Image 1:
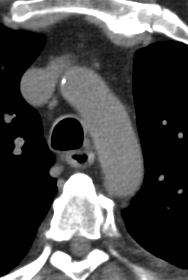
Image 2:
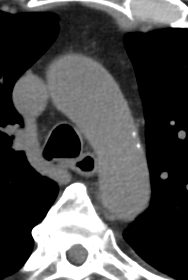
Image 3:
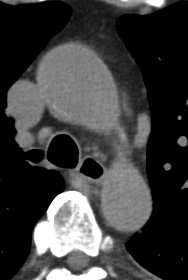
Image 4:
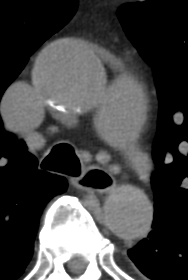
Axial CT series of the aorta from top to bottom.
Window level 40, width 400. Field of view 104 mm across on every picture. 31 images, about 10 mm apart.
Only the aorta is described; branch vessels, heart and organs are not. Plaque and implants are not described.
Images 1-4 pass through the ascending aorta, aortic arch and descending aorta.
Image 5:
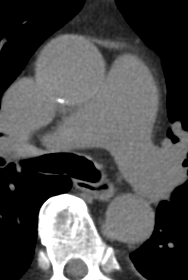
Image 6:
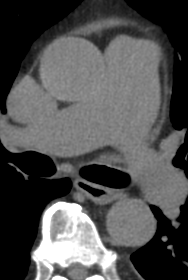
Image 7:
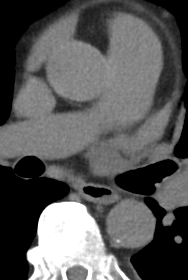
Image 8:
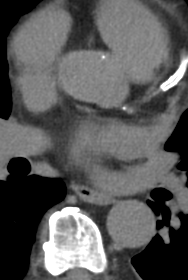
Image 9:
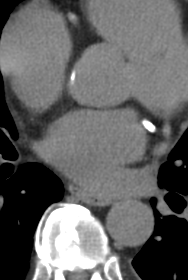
Images 5-9 pass through the ascending aorta and descending aorta.
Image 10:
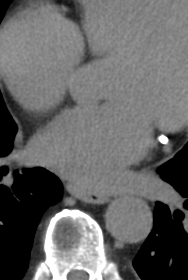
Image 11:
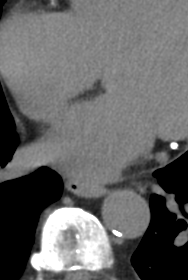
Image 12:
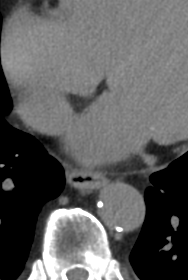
Images 10-12 pass through the proximal ascending aorta and descending aorta.
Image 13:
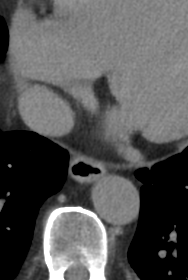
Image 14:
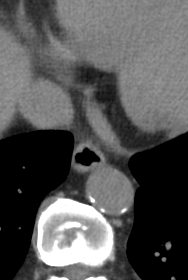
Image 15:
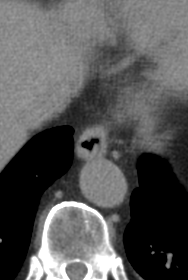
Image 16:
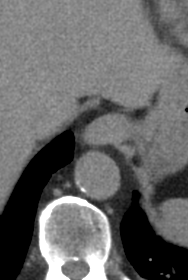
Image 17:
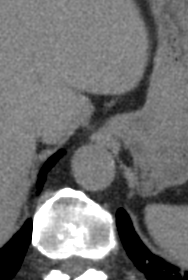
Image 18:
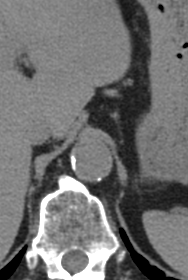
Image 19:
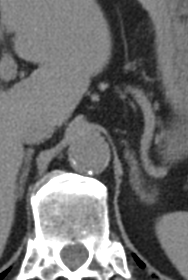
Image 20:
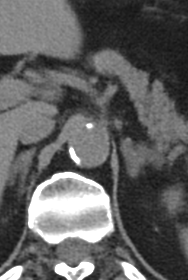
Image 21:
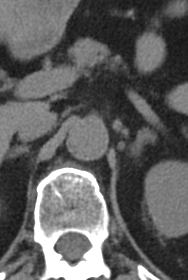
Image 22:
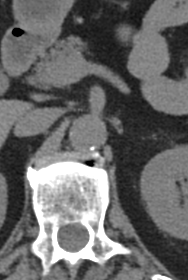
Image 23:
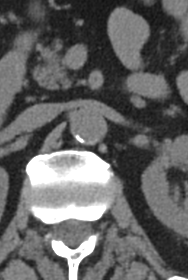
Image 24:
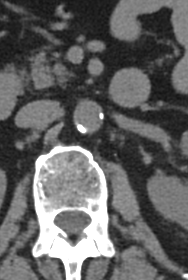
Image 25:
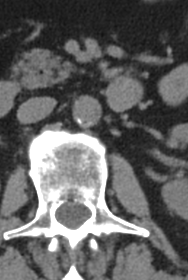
Images 21-25 pass through the abdominal aorta.
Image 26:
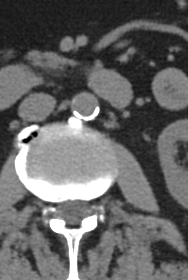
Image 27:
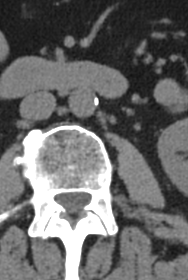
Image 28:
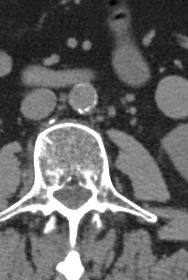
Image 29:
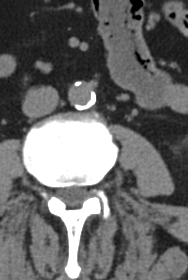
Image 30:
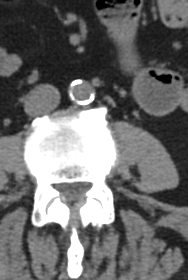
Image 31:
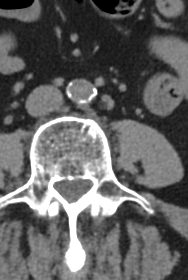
Images 26 to 31: abdominal aorta and aortic bifurcation.
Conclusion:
No intravenous contrast. Attenuation in the aorta is near 40 HU. No aortic aneurysm.